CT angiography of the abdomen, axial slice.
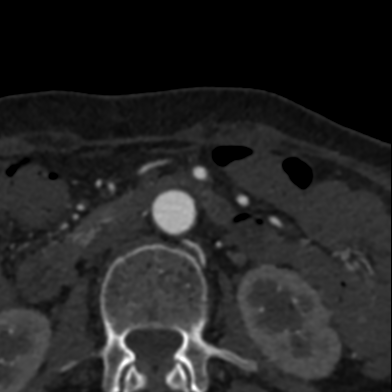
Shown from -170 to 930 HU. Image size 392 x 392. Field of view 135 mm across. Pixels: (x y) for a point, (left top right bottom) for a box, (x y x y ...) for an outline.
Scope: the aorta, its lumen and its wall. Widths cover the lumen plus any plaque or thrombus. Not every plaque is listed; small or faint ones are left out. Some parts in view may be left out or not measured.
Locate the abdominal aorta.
(153 191 192 232).
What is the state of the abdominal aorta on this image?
Single lumen, without aneurysm or stenosis.
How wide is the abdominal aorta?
Measuring 15 by 14 mm.
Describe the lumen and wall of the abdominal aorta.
Lumen: about 570 HU.